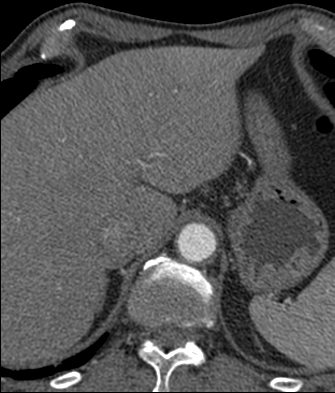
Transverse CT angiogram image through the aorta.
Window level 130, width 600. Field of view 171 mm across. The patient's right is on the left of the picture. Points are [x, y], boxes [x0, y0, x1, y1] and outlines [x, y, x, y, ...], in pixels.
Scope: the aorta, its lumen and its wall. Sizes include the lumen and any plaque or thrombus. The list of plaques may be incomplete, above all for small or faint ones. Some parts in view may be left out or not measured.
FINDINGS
Aorta [178, 224, 215, 260]: no aneurysm, dissection or stenosis, measuring 19 by 19 mm. Patent lumen: about 280 HU.
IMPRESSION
No aneurysm, dissection or stenosis here.